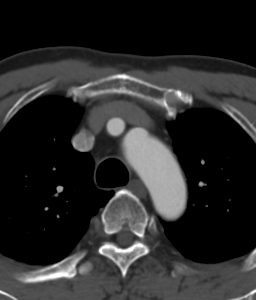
Axial CT angiogram image of the upper chest.
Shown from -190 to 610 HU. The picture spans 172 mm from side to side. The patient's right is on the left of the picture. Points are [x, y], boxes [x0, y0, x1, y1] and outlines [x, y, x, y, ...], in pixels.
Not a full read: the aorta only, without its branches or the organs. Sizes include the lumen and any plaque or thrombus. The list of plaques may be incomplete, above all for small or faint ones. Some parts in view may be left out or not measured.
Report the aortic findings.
Aortic arch: outline [139, 128, 143, 128, 150, 136, 162, 143, 169, 150, 178, 165, 185, 185, 185, 204, 183, 210, 175, 218, 167, 218, 158, 212, 149, 190, 125, 157, 124, 143]
- finding: single lumen, without aneurysm or stenosis
- size: seen along its length, about 26 mm in width
- patent lumen: near 350 HU